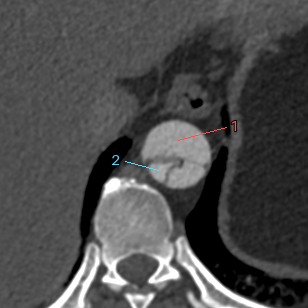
Transverse CT angiogram image through the chest.
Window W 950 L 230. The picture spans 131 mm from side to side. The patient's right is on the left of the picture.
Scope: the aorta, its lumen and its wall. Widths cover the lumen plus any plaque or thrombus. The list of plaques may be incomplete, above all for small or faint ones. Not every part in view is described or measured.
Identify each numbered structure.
1. False lumen of the descending aorta.
2. True lumen of the descending aorta.
Dissection of the descending aorta.